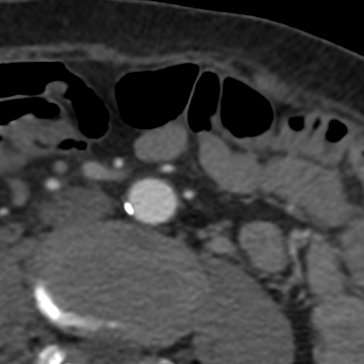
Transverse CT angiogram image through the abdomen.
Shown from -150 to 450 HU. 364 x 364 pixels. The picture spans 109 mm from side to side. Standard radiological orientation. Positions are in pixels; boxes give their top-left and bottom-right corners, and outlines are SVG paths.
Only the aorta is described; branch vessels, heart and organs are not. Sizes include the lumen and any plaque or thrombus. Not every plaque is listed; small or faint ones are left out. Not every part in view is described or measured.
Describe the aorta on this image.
Abdominal aorta: outline M143 179H159L173 191L175 209L165 221L136 223L125 214V193Z
- finding: not aneurysmal, dissected or narrowed
- size: 16 x 13 mm
- wall calcification: (x=128, y=208), on the right side